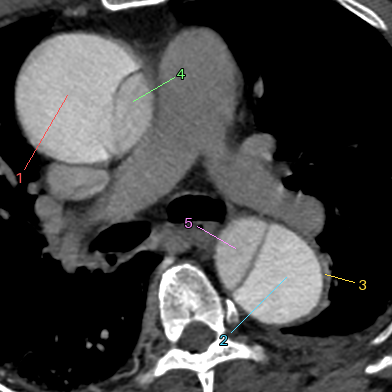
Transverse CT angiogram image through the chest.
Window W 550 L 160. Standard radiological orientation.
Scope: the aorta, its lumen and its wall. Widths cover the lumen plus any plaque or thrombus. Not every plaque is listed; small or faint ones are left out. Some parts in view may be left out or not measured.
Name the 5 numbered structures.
1. False lumen of the ascending aorta.
2. False lumen of the descending aorta.
3. Non-calcified plaque or thrombus in the descending aorta.
4. True lumen of the ascending aorta.
5. True lumen of the descending aorta.
Dissection of the ascending aorta and descending aorta.